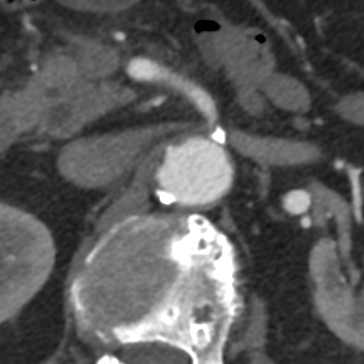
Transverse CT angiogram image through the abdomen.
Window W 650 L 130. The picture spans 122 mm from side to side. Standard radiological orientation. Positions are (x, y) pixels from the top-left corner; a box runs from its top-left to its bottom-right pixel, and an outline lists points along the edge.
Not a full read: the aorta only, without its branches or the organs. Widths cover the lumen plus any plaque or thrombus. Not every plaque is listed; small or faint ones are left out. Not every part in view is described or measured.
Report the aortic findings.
Abdominal aorta (155, 132)-(230, 209): not aneurysmal, dissected or narrowed, about 25 mm across. Patent lumen: outline (188, 140) (215, 142) (230, 166) (228, 185) (212, 201) (182, 203) (181, 196) (164, 187) (158, 177) (167, 154) (174, 156) (175, 149), about 310 HU. Calcified plaque: (165, 199), along the right posterior wall; (220, 137), along the left anterior wall.